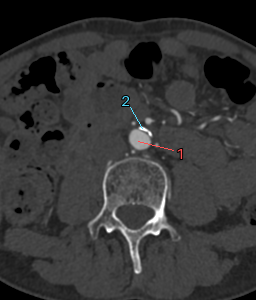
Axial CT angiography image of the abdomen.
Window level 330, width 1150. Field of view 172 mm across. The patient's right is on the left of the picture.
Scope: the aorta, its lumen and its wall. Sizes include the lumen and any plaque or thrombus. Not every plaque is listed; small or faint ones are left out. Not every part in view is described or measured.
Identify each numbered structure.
1. Lumen of the abdominal aorta.
2. Calcified plaque in the abdominal aorta.
No aneurysm, dissection or stenosis here. Atherosclerosis, with aortic wall calcification.